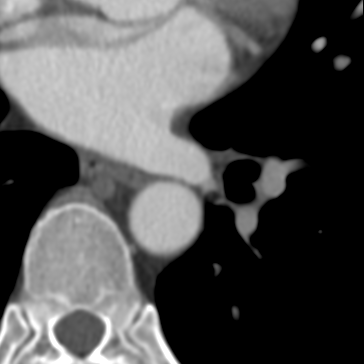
Transverse CT angiography image through the chest.
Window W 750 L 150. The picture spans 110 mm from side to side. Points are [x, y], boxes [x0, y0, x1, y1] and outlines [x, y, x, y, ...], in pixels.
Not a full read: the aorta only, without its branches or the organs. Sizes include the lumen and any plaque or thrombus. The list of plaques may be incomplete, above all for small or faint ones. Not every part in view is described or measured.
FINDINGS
Descending thoracic aorta [131, 183, 199, 251]: no aneurysm, dissection or stenosis, diameter about 21 mm. Patent lumen: about 320 HU.
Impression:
No aneurysm, dissection or stenosis here.